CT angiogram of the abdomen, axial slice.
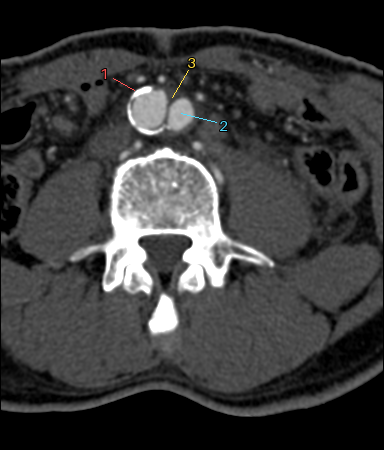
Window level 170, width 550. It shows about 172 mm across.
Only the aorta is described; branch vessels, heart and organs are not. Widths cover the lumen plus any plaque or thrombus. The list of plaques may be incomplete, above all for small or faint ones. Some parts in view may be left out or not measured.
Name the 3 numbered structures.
1. Calcified plaque in the abdominal aorta.
2. True lumen of the abdominal aorta.
3. Non-calcified wall material in the abdominal aorta.
Dissection of the abdominal aorta. Calcified plaque.